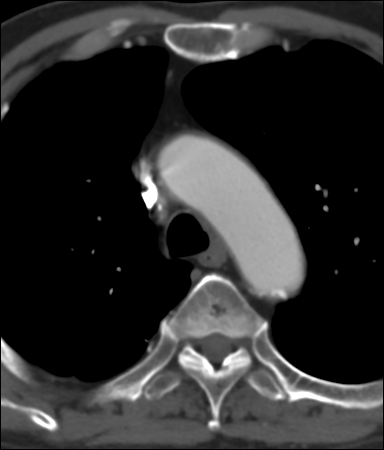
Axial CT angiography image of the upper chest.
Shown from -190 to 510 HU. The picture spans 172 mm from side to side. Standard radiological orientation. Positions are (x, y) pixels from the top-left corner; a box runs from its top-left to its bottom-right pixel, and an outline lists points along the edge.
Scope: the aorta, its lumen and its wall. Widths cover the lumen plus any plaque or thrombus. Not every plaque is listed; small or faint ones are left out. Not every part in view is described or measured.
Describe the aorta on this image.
Aortic arch: outline (181, 137) (204, 138) (236, 156) (258, 177) (282, 211) (293, 230) (300, 255) (300, 281) (285, 296) (257, 293) (222, 234) (198, 209) (178, 198) (162, 179) (159, 167) (161, 154)
- finding: no aneurysm, dissection or stenosis
- size: seen along its length, about 29 mm in width
- contrast-filled lumen: near 270 HU
- calcified plaque: (281, 293)